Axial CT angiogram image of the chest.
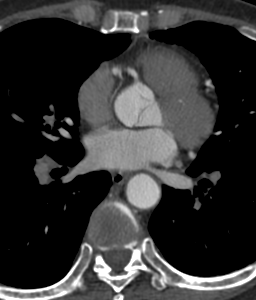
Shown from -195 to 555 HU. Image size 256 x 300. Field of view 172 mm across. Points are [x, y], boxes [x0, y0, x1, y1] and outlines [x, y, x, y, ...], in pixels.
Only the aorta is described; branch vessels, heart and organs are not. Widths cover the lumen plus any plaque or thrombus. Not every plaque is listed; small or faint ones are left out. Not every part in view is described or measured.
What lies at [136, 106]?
Contrast-filled lumen of the proximal ascending aorta.
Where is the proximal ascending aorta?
Outline [137, 84, 145, 85, 152, 92, 153, 98, 158, 106, 158, 112, 149, 125, 126, 125, 118, 117, 115, 111, 115, 101, 117, 97, 130, 86].
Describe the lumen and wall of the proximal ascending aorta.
Contrast-filled lumen: near 300 HU.
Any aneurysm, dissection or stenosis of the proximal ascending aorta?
No aneurysm, dissection or stenosis.
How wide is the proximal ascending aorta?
Diameter about 29 mm.
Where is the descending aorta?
Outline [139, 174, 148, 175, 159, 188, 159, 197, 156, 202, 146, 208, 140, 208, 132, 204, 127, 196, 129, 181].
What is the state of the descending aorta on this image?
No aneurysm, dissection or stenosis.
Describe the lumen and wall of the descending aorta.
Contrast-filled lumen: about 340 HU.
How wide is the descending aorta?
Measuring 24 by 22 mm.